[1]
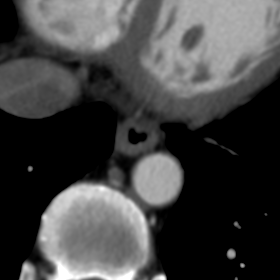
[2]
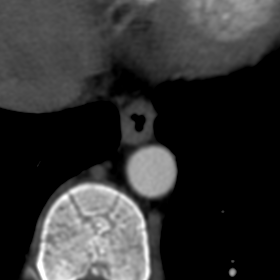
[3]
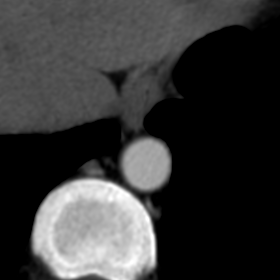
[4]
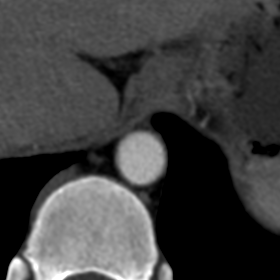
CT angiogram of the aorta, axial stack going downward.
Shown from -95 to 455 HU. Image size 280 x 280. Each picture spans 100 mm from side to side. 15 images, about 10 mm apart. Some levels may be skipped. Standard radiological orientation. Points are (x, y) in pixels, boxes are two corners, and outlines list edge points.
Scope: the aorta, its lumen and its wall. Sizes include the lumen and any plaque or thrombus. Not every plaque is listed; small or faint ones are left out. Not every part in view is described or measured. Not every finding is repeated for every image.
Image 4. Aorta (119, 134)-(162, 182): unremarkable, measuring 18 by 16 mm.
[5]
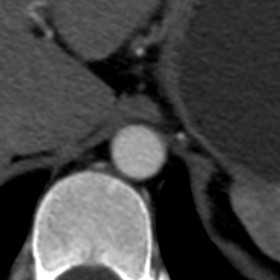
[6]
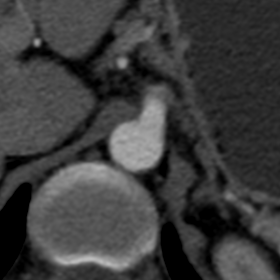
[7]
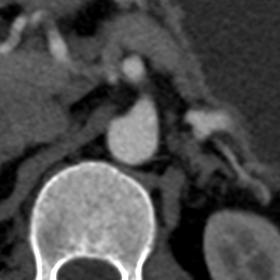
Image 7. Abdominal aorta (110, 114)-(156, 162): unremarkable, diameter about 18 mm.
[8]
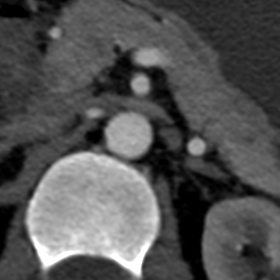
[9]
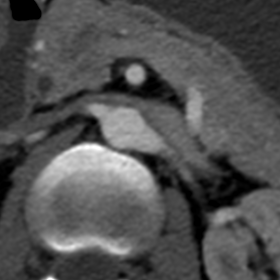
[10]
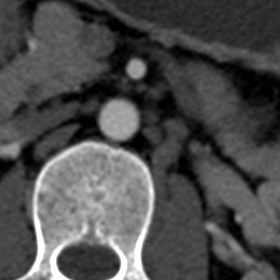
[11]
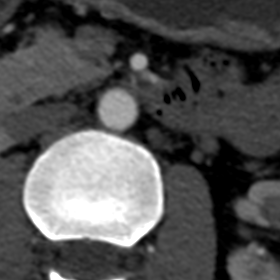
Image 11. Abdominal aorta (101, 91)-(135, 128): normal, measuring 14 by 12 mm.
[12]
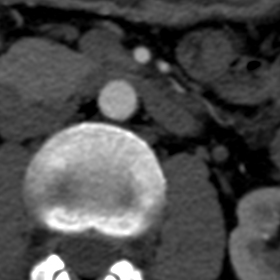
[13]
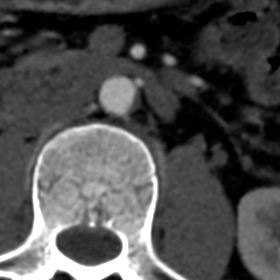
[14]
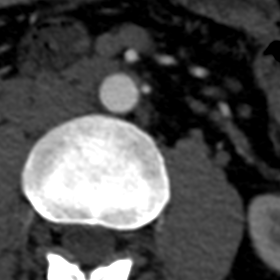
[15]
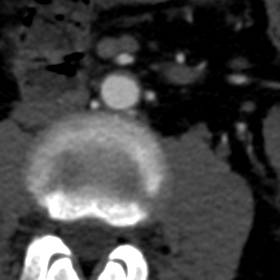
Image 15. Abdominal aorta (102, 76)-(137, 107): unremarkable, measuring 13 by 11 mm.
IMPRESSION
Normal aorta on these images.